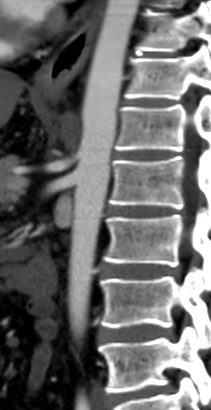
CT angiogram of the abdomen, sagittal view.
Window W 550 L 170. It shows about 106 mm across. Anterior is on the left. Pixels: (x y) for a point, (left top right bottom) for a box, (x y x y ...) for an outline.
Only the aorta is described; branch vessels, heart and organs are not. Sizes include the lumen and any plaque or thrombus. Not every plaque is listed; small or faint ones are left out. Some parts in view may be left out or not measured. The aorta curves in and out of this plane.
FINDINGS
Aorta from the descending thoracic part to the abdominal part outline (111 0 138 0 122 57 122 78 114 109 114 136 107 162 105 195 94 237 83 322 81 328 75 328 70 293 77 185 68 180 68 175 80 162 76 157 83 139 85 96): unremarkable, greatest width here about 16 mm.
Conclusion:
Normal aorta here.